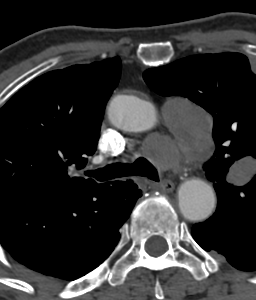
Transverse CT angiography image through the chest.
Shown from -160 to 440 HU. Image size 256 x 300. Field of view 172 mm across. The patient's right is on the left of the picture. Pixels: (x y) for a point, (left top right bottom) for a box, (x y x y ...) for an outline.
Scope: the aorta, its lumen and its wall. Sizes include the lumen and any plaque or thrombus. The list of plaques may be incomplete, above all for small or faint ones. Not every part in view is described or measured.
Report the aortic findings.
Ascending aorta (108 90 155 131): no aneurysm, dissection or stenosis, short axis about 28 mm (oblique cut). Non-calcified plaque or thrombus: (137 94), along the anterior wall, about 40 HU.
Descending aorta (176 179 214 220): not aneurysmal, dissected or narrowed, 28 x 26 mm. Contrast-filled lumen: near 220 HU.